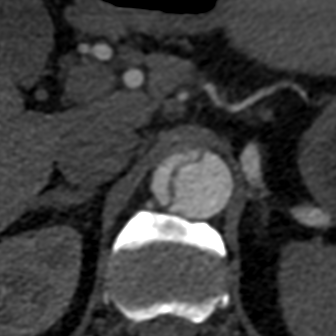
Transverse CT angiogram image through the aorta.
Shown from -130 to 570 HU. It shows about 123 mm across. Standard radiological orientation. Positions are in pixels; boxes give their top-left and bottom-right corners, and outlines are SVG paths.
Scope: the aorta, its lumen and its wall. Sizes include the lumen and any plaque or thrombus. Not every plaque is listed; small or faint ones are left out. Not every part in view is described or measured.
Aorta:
Aorta x1=152 y1=150 x2=230 y2=217: dissection, measuring 29 by 25 mm. True lumen: outline M188 151L192 152V157L170 172L171 179L166 187L169 199L163 204L152 189L154 173L169 156Z, along the right wall. False lumen: (x=202, y=189), along the left posterior wall, near 270 HU.
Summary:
Dissection of the aorta.